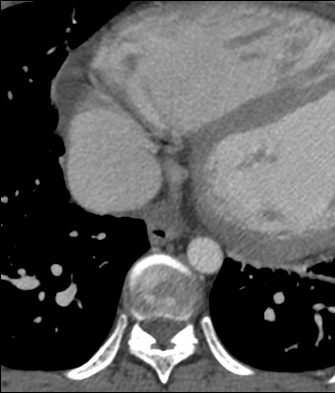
Transverse CT angiogram image through the chest.
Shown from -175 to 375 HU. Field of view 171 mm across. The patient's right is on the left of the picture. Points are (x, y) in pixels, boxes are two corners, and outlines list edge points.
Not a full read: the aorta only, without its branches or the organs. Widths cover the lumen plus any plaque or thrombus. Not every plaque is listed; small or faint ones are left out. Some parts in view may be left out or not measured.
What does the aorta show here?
Descending thoracic aorta (189, 238)-(220, 271): normal, 18 x 16 mm. Contrast-filled lumen: near 200 HU.